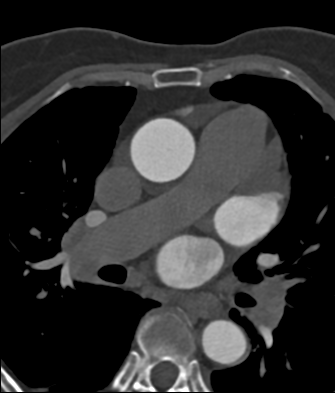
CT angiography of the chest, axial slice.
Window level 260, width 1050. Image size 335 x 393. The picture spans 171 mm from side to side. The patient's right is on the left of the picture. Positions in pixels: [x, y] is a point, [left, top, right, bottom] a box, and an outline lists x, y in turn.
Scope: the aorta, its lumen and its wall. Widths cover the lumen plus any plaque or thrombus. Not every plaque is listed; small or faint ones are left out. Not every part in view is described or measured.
Findings:
Proximal ascending aorta outline [156, 119, 170, 119, 178, 123, 189, 132, 193, 142, 192, 160, 179, 175, 169, 180, 152, 180, 144, 176, 132, 160, 131, 147, 135, 135, 147, 123]: single lumen, without aneurysm or stenosis, diameter about 32 mm. Lumen: about 460 HU.
Descending aorta outline [215, 321, 229, 322, 243, 336, 244, 350, 233, 361, 220, 362, 206, 353, 203, 334]: single lumen, without aneurysm or stenosis, diameter about 22 mm.
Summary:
No aneurysm, dissection or stenosis here.